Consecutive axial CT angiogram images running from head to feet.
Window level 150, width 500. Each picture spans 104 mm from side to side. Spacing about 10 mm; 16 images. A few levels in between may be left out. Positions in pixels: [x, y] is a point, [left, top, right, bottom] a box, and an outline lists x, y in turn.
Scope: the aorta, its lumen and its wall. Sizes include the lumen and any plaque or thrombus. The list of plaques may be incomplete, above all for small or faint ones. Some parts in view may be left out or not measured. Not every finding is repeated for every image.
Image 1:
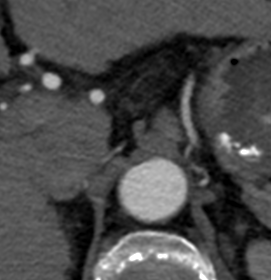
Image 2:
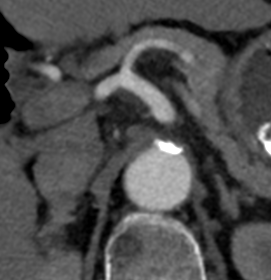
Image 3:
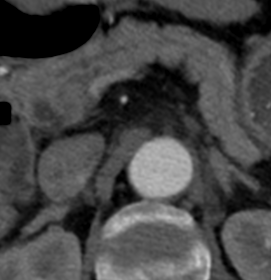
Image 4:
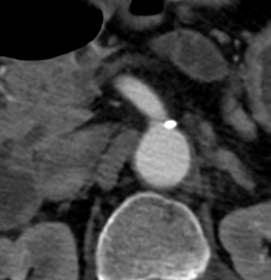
Image 4. Abdominal aorta outline [160, 122, 173, 122, 190, 137, 196, 148, 196, 165, 190, 177, 171, 189, 154, 189, 146, 185, 137, 178, 132, 167, 132, 150, 137, 140, 154, 123]: not aneurysmal, dissected or narrowed, diameter about 25 mm. Contrast-filled lumen: [163, 157]. Non-calcified wall material: [193, 156], along the left wall. Wall calcification: [170, 124], along the anterior wall.
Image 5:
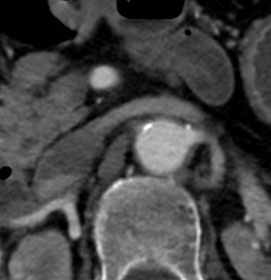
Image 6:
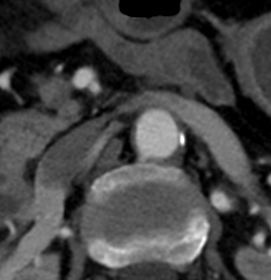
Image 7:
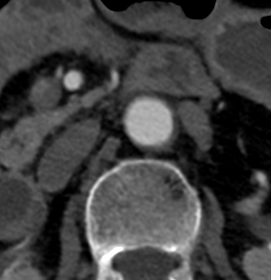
Image 5. Abdominal aorta outline [155, 120, 190, 125, 199, 132, 190, 163, 174, 175, 157, 175, 137, 157, 137, 129]: single lumen, without aneurysm or stenosis, about 23 mm across. Non-calcified wall material: [189, 157], on the left posterior side.
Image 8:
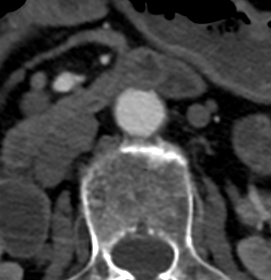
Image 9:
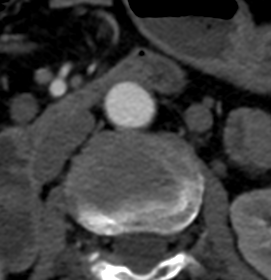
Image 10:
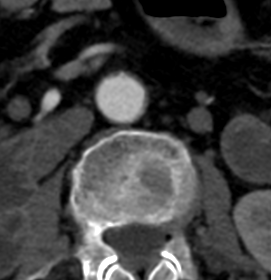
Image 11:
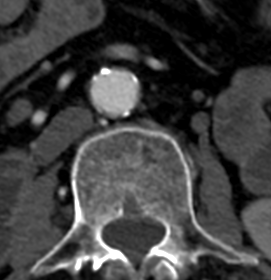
Image 10. Abdominal aorta outline [119, 69, 132, 69, 150, 89, 147, 108, 131, 121, 115, 121, 97, 104, 99, 85]: not aneurysmal, dissected or narrowed, measuring 21 by 20 mm. Non-calcified wall material: [130, 73], on the left anterior side; [147, 95], on the left side.
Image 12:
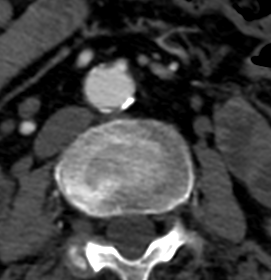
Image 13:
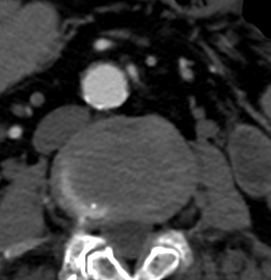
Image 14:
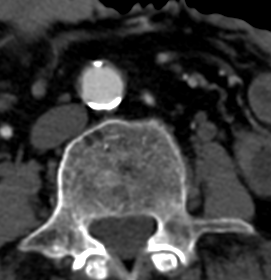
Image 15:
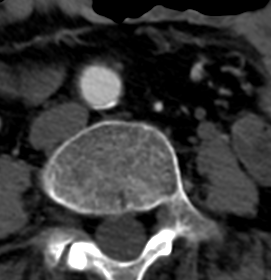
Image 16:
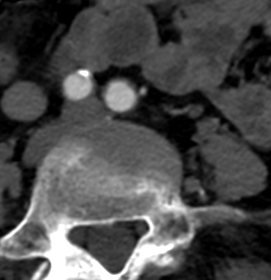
Image 13. Abdominal aorta outline [95, 62, 113, 62, 128, 75, 128, 96, 117, 107, 97, 110, 82, 96, 82, 73]: not aneurysmal, dissected or narrowed, 19 x 19 mm. Contrast-filled lumen: [104, 85].
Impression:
Mild dilatation of the aorta, seen on image 2. No dissection or stenosis on these images. Atherosclerosis, with calcified plaque and non-calcified plaque or thrombus.